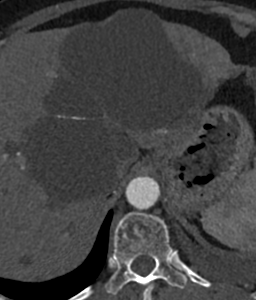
Transverse CT angiogram image through the aorta.
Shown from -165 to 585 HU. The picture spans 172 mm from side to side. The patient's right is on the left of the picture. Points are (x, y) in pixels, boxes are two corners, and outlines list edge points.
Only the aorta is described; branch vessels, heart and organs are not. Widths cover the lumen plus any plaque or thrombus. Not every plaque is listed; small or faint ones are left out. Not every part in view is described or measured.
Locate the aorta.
(126, 177)-(158, 208).
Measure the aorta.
22 x 21 mm.
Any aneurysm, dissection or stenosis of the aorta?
Single lumen, without aneurysm or stenosis.
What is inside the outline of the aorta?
Patent lumen: about 340 HU.